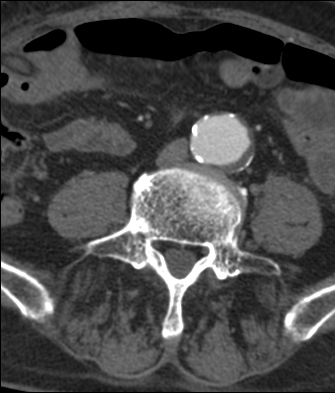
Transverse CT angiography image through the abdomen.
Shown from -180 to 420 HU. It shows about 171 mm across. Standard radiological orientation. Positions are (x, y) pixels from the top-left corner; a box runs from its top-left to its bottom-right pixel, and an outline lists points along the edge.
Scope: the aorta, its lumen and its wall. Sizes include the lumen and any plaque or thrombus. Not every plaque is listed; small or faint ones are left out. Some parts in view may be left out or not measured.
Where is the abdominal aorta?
(190, 114)-(253, 169).
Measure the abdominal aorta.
Measuring 34 by 28 mm.
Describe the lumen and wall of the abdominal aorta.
Contrast-filled lumen: outline (215, 115) (217, 117) (227, 115) (236, 119) (247, 131) (249, 141) (248, 146) (236, 160) (224, 164) (204, 163) (200, 155) (196, 154) (191, 147) (191, 139) (195, 139) (200, 131) (198, 130) (199, 124) (207, 122). Non-calcified plaque or thrombus: (240, 161), along the left posterior wall. Wall calcification: (194, 129), along the right anterior wall; (199, 159), on the right posterior side; (231, 115), on the anterior side.
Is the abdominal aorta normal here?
Aneurysmal dilatation.